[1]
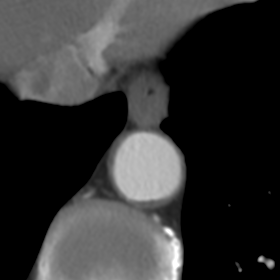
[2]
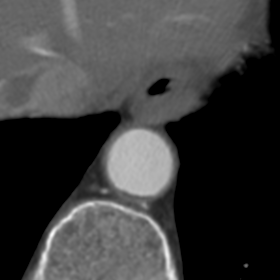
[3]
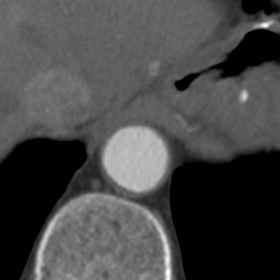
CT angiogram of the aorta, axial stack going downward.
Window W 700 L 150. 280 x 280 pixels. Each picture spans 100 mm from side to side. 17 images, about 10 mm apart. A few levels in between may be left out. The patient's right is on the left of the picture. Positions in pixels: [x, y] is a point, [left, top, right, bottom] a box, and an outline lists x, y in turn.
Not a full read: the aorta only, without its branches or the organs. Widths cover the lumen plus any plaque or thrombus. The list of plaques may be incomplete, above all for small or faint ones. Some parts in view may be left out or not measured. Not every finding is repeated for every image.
Image 3. Aorta outline [122, 128, 147, 128, 162, 141, 166, 150, 164, 177, 147, 194, 120, 194, 103, 177, 103, 151, 109, 139]: not aneurysmal, dissected or narrowed, measuring 25 by 23 mm. Non-calcified plaque or thrombus: [117, 187], along the right posterior wall.
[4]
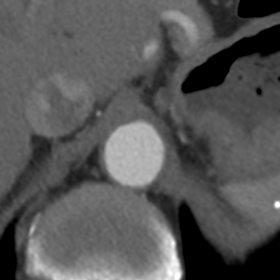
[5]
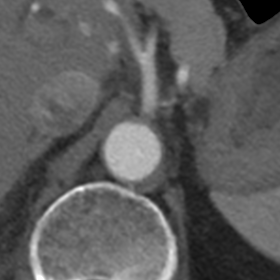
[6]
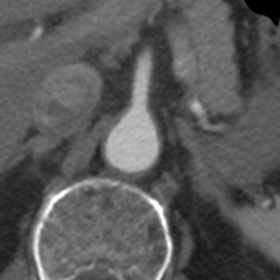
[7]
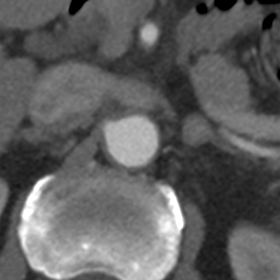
Image 7. Aorta outline [132, 117, 147, 120, 157, 134, 155, 151, 142, 164, 120, 162, 109, 151, 105, 137, 105, 127, 110, 122]: no aneurysm, dissection or stenosis, 19 x 17 mm.
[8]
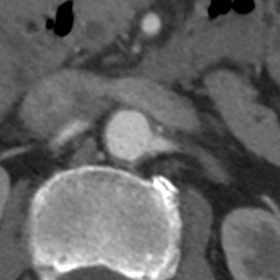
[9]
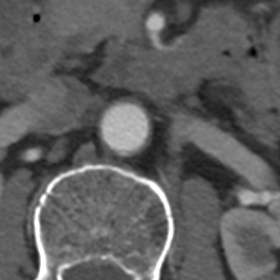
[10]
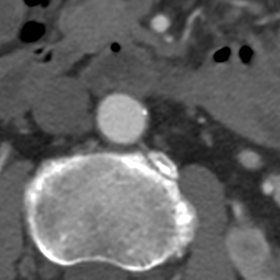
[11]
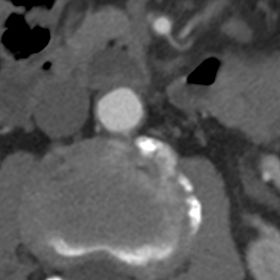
Image 9. Abdominal aorta outline [117, 105, 134, 105, 146, 117, 146, 135, 132, 149, 111, 147, 103, 137, 103, 117]: no aneurysm, dissection or stenosis, diameter about 16 mm.
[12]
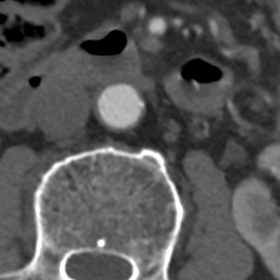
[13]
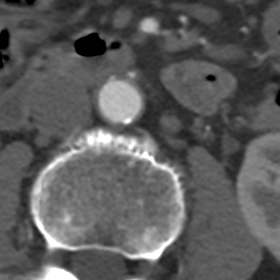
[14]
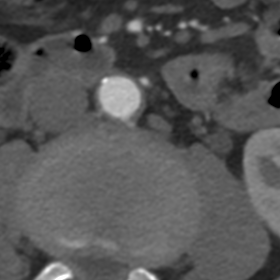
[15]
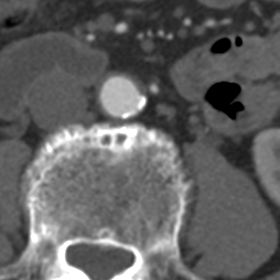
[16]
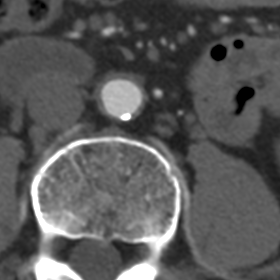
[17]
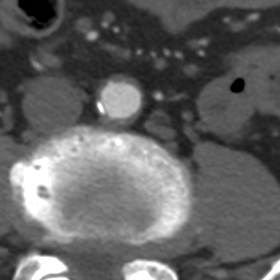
Image 13. Abdominal aorta outline [117, 79, 136, 83, 144, 95, 144, 106, 128, 123, 113, 121, 100, 106, 100, 90, 109, 81]: single lumen, without aneurysm or stenosis, diameter about 16 mm. Calcified plaque: [127, 120], on the posterior side.
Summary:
No aneurysm, dissection or stenosis on these images. Atherosclerosis, with calcified and non-calcified wall material.